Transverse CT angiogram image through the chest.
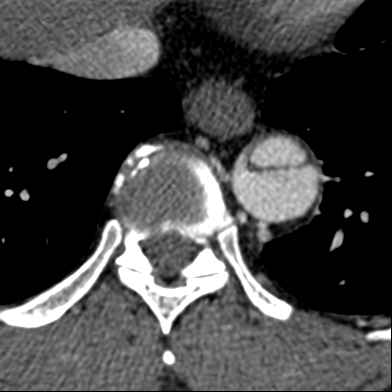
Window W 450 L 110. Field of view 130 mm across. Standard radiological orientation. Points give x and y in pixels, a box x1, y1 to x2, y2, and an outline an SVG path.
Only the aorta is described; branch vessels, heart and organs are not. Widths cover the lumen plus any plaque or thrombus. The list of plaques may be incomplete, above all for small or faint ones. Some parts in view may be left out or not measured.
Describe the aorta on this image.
Descending thoracic aorta: x1=234 y1=139 x2=316 y2=221
- finding: dissection
- size: diameter about 27 mm
- true lumen: (x=277, y=152), along the anterior wall, near 210 HU
- false lumen: outline M238 160L245 163L250 173L287 171L310 165L316 171V194L301 215L281 221L255 217L234 192Z, along the posterior wall, near 200 HU